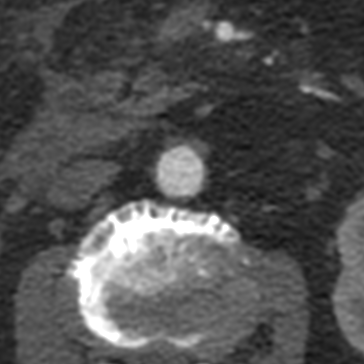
Axial CT angiography image of the abdomen.
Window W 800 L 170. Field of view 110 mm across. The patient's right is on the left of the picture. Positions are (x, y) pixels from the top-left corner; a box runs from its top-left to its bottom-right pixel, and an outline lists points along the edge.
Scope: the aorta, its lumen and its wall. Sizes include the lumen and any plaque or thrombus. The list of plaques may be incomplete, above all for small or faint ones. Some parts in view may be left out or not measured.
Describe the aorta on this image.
Abdominal aorta: (158, 148)-(201, 194)
- finding: not aneurysmal, dissected or narrowed
- size: measuring 15 by 13 mm
- contrast-filled lumen: near 330 HU